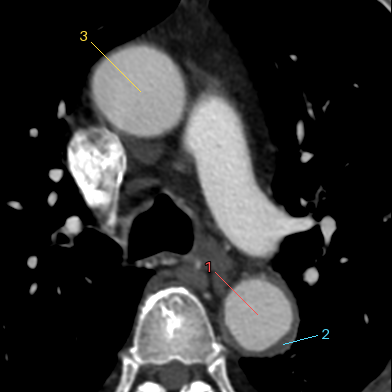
Axial CT angiography image of the chest.
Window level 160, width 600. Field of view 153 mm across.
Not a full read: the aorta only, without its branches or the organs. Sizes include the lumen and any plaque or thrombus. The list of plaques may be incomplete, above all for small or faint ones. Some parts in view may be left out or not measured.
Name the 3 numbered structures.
1. Contrast-filled lumen of the descending aorta.
2. Non-calcified plaque or thrombus in the descending aorta.
3. Contrast-filled lumen of the ascending aorta.
Borderline calibre of the ascending aorta. Mild dilatation of the descending aorta. Atherosclerosis, with non-calcified plaque or thrombus.